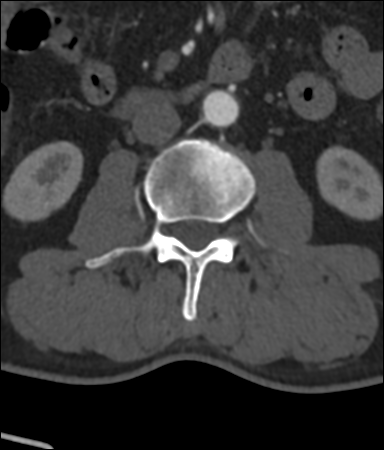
Transverse CT angiogram image through the abdomen.
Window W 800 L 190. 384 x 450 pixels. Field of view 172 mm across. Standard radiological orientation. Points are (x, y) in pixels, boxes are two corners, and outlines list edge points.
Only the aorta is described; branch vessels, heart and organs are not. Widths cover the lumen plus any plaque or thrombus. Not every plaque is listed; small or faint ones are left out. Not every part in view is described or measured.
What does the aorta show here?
Abdominal aorta (204, 92)-(237, 125): not aneurysmal, dissected or narrowed, 16 x 15 mm. Patent lumen: about 350 HU.